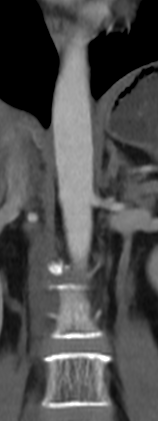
Coronal CT angiogram reformat of the abdominal aorta.
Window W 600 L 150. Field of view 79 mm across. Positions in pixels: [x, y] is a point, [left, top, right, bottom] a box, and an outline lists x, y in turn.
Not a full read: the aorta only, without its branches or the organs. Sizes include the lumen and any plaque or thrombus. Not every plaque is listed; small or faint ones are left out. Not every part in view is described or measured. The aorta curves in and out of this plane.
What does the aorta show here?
Aorta from the diaphragm to the abdominal part outline [74, 49, 78, 49, 83, 57, 91, 135, 89, 239, 82, 261, 75, 261, 68, 239, 53, 125, 58, 85, 66, 66, 66, 60]: single lumen, without aneurysm or stenosis, greatest width here about 18 mm.